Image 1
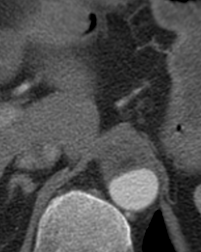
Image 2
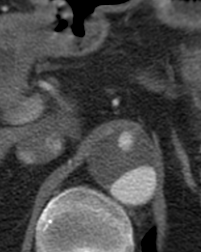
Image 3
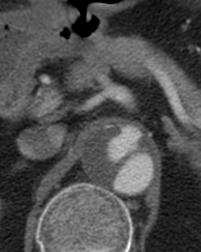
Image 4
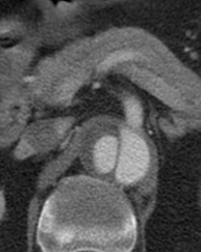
CT angiogram of the aorta, axial stack going downward.
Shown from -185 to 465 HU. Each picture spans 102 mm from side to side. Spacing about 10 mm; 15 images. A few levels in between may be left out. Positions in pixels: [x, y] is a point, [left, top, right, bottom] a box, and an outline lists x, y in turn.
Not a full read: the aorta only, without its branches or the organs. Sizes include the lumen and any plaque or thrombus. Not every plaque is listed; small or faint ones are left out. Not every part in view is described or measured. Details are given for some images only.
Image 4. Aorta [80, 121, 149, 186]: dissection, about 35 mm across. True lumen: [134, 159], along the left wall. False lumen: [105, 153], on the right side, about 250 HU. Non-calcified wall material: [96, 133], on the right anterior side.
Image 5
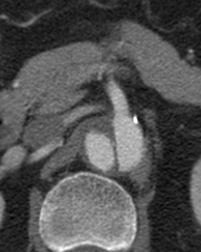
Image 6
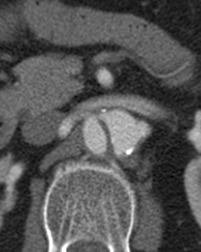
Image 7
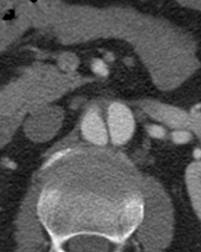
Image 5. Aorta [80, 114, 143, 175]: dissection, 33 x 31 mm. True lumen: [129, 143], along the left wall. False lumen: [100, 151], on the right posterior side, near 260 HU. Non-calcified wall material: [102, 125], on the right anterior side; [114, 170], on the posterior side. Calcified plaque: [135, 120], along the left anterior wall.
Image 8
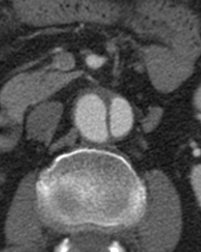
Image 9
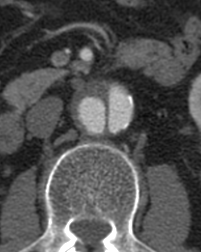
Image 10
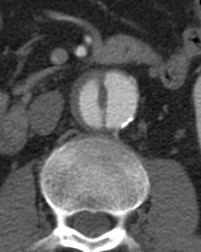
Image 8. Abdominal aorta [75, 89, 132, 141]: dissection, with two lumens, 30 x 26 mm. True lumen: [120, 117], on the left side. False lumen: [90, 116], on the right side, near 260 HU. Non-calcified wall material: [105, 96], on the anterior side.
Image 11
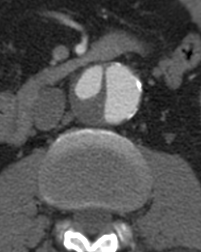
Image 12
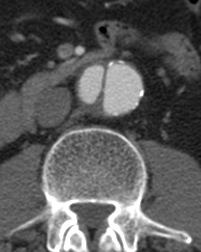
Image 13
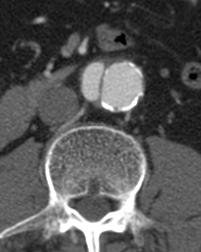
Image 13. Abdominal aorta [80, 56, 142, 110]: dissected, with a true and a false lumen, 33 x 28 mm. True lumen: [121, 85], on the left side. False lumen: [91, 81], on the right side, near 280 HU. Non-calcified wall material: [96, 104], on the right posterior side; [108, 60], on the anterior side. Calcified plaque: [106, 106], on the posterior side; [134, 102], on the left posterior side; [140, 93], along the left wall.
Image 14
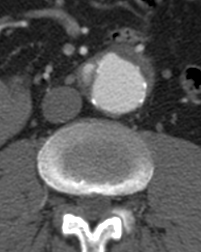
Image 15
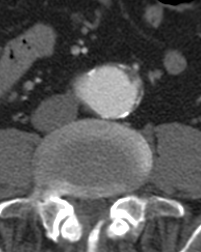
Image 14. Abdominal aorta [84, 53, 146, 113]: dissection, measuring 33 by 28 mm. False lumen: [88, 69], on the right anterior side, about 240 HU. Calcified plaque: [93, 101], along the right posterior wall; [141, 100], on the left posterior side.
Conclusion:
Dissection of the aorta, seen from images 1 to 14, widest on image 3 (short axis about 34 mm). Mild dilatation of the abdominal aorta, seen on image 15. Calcified plaque.